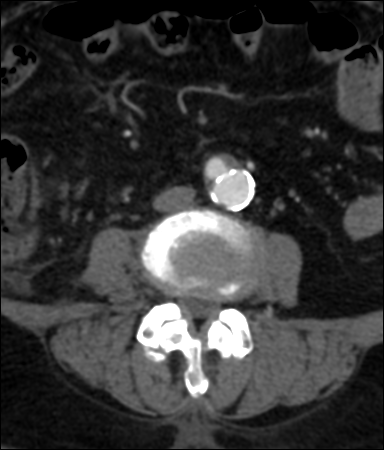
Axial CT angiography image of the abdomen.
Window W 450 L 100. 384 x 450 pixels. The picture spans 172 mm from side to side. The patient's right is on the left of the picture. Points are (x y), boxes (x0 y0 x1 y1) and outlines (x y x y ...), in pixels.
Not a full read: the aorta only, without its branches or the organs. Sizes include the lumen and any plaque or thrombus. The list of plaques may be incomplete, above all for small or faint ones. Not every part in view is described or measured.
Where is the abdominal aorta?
(206 155 254 209).
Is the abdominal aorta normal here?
Dissected, with a true and a false lumen.
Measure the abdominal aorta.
26 x 20 mm.
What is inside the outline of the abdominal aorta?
True lumen: outline (237 171 242 171 248 188 241 192 242 201 227 207 224 203 219 203 214 190 225 177 234 176), on the left posterior side. False lumen: outline (214 158 229 168 227 176 218 174 212 179 206 175 207 164), on the right anterior side, about 200 HU. Non-calcified plaque or thrombus: (209 184), on the right side; (230 162), on the anterior side. Calcified plaque: (214 198), on the right posterior side; (219 179), on the right side; (232 172), on the left anterior side; (250 180), on the left side.